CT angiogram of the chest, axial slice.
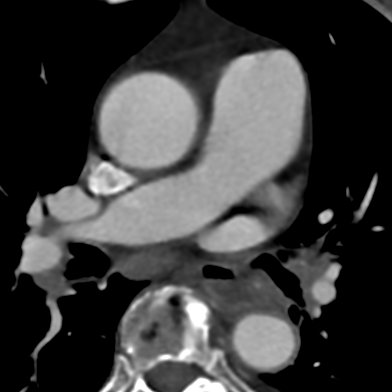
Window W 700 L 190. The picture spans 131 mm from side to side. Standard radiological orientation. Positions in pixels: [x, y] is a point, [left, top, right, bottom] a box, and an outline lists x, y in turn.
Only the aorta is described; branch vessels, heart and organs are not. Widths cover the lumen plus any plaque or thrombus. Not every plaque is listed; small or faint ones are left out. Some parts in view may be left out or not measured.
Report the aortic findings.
[{"segment": "proximal ascending aorta", "location": "[100, 72, 197, 168]", "finding": "no aneurysm, dissection or stenosis", "size": "about 32 mm across"},
{"segment": "descending aorta", "location": "[234, 315, 293, 368]", "finding": "single lumen, without aneurysm or stenosis", "size": "21 x 18 mm"}]